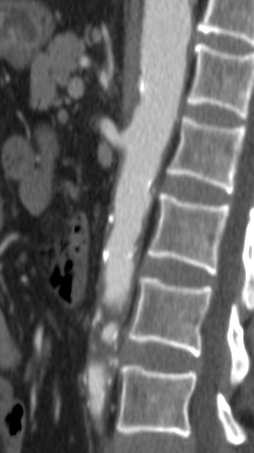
Sagittal CT angiography reformat of the abdominal aorta.
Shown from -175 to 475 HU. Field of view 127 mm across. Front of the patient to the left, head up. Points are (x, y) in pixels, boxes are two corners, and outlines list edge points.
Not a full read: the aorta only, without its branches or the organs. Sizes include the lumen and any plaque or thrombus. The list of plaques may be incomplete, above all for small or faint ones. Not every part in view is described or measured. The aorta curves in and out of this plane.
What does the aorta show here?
Aorta from the descending thoracic part to the abdominal part: outline (146, 0) (194, 0) (187, 80) (179, 95) (174, 133) (158, 169) (132, 295) (96, 298) (104, 229) (122, 154) (116, 139) (134, 117) (134, 91) (142, 72) (139, 49)
- finding: no aneurysm, dissection or stenosis
- size: greatest width here about 25 mm
- non-calcified plaque or thrombus: outline (99, 276) (105, 280) (102, 298) (98, 298) (96, 292); outline (122, 153) (125, 154) (125, 159) (121, 174) (117, 178) (116, 172) (121, 163); (141, 235)
- wall calcification: (105, 255); (111, 218); (142, 87)
Abdominal aorta: outline (95, 299) (130, 299) (129, 309) (122, 326) (122, 335) (116, 337) (118, 349) (114, 382) (108, 390) (86, 391) (81, 380) (87, 364) (89, 327) (96, 308)
- finding: stenosis
- size: cut off-center by this plane
- patent lumen: outline (95, 364) (103, 369) (103, 387) (99, 390) (90, 390) (88, 372) (89, 367); outline (108, 324) (116, 326) (111, 332) (111, 342) (102, 338) (103, 329); (111, 302)
- non-calcified plaque or thrombus: (86, 387); (108, 316)